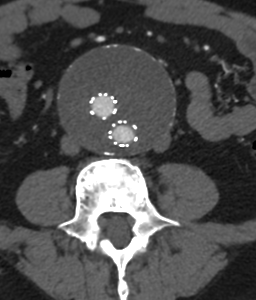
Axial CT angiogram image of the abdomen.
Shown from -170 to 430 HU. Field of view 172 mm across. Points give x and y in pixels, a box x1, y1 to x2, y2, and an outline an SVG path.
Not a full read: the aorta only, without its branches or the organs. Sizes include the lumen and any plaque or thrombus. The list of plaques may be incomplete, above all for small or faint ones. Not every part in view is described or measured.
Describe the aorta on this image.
Abdominal aorta x1=63 y1=43 x2=175 y2=155: aneurysmal dilatation, 77 x 76 mm. Contrast-filled lumen: outline M98 97L103 99L104 97L109 98L110 107L112 108L109 117H100L94 112V102Z, on the right posterior side; outline M124 124L129 125L135 132L131 134L132 138L128 142L125 140L121 141L113 136V130L116 129L117 126Z, on the posterior side. Non-calcified wall material: (x=137, y=85), around most of the circumference, near 20 HU. Bright stent struts ring the lumen.